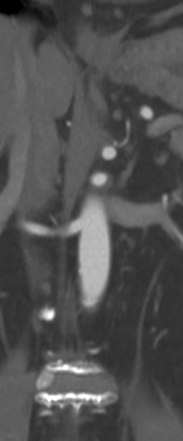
Coronal CT angiography reformat of the abdominal aorta.
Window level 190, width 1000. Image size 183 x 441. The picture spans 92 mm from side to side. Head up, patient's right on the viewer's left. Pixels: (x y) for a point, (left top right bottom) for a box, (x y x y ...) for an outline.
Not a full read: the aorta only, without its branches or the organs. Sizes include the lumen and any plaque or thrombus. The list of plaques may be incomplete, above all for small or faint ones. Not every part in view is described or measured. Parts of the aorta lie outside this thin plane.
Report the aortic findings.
Abdominal aorta outline (90 202 97 202 103 212 107 235 107 269 103 287 98 296 92 304 86 304 83 278 79 274 82 234 80 228 83 212): not aneurysmal, dissected or narrowed, cut off-center by this plane.